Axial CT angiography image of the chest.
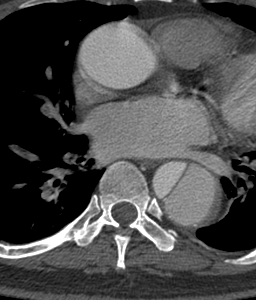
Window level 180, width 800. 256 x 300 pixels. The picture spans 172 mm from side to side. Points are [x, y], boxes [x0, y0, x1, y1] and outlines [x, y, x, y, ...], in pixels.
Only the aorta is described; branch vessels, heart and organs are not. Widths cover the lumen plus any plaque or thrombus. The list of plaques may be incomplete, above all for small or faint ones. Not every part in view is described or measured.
FINDINGS
Descending thoracic aorta [153, 161, 221, 228]: dissected and aneurysmal, 51 x 41 mm. True lumen: outline [171, 161, 184, 162, 186, 163, 186, 167, 169, 192, 163, 198, 158, 198, 153, 187, 153, 177, 160, 166], along the right anterior wall. False lumen: [191, 199], about 220 HU. Non-calcified plaque or thrombus: outline [218, 187, 221, 192, 221, 206, 215, 218, 202, 227, 185, 228, 185, 226, 190, 225, 194, 227, 197, 226, 198, 223, 209, 215, 209, 209, 213, 206, 216, 197, 216, 188], along the left posterior wall, about 60 HU.
Conclusion:
Aneurysm with dissection of the descending thoracic aorta.